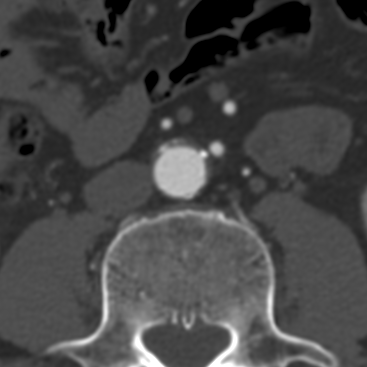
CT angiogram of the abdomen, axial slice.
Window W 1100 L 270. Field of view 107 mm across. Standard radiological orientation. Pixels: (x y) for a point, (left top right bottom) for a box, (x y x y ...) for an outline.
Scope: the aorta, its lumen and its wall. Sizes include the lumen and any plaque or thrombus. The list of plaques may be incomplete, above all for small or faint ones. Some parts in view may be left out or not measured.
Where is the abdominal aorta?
(153 138 208 197).
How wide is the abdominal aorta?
Diameter about 17 mm.
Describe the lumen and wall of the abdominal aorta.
Lumen: near 520 HU.
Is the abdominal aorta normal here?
Not aneurysmal, dissected or narrowed.